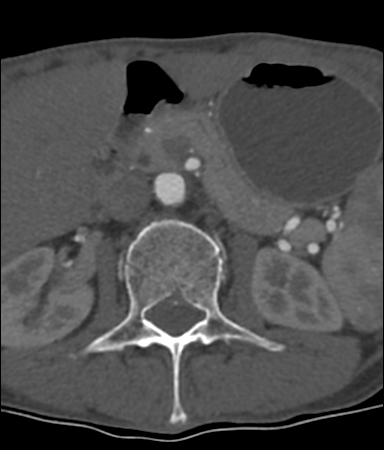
Axial CT angiogram image of the abdomen.
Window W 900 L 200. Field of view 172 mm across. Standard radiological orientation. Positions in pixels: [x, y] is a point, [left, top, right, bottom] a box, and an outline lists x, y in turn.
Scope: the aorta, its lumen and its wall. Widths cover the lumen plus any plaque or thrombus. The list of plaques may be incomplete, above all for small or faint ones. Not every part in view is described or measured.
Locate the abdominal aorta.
[155, 174, 183, 203].
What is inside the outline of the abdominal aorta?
Patent lumen: about 380 HU.
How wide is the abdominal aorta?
Measuring 14 by 13 mm.
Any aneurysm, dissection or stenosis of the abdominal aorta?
Not aneurysmal, dissected or narrowed.